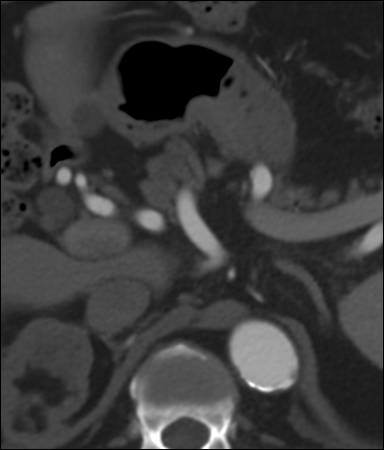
CT angiogram of the aorta, axial slice.
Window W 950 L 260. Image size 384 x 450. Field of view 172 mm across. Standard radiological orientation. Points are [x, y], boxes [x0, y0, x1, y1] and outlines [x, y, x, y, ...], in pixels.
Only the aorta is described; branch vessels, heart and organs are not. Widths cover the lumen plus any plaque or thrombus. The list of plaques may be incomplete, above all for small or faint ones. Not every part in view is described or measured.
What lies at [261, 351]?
Lumen of the aorta.
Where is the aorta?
[230, 321, 299, 390].
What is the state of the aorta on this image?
Mildly dilated; no dissection or stenosis.
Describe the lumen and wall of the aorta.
Lumen: near 390 HU. Calcified plaque: [252, 384], on the posterior side.
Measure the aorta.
About 28 mm wide, cut at a slant.